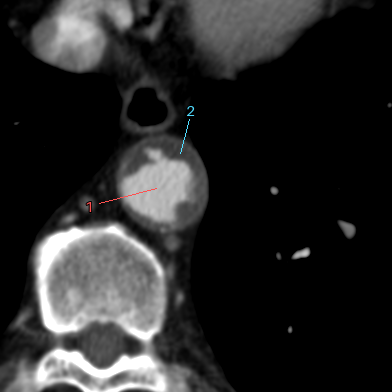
Transverse CT angiogram image through the chest.
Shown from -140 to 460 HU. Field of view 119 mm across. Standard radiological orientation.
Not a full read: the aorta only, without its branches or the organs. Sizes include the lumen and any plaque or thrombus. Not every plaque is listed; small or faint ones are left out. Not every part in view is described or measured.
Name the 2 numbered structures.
1. Contrast-filled lumen of the descending thoracic aorta.
2. Wall thickening in the descending thoracic aorta.
Non-enhancing wall thickening of the descending thoracic aorta.